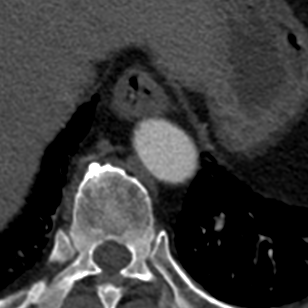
Transverse CT angiography image through the chest.
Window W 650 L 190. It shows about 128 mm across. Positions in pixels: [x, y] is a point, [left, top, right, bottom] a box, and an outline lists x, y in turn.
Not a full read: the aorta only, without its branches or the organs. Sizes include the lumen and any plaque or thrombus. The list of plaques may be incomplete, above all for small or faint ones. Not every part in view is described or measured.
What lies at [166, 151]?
Contrast-filled lumen of the descending thoracic aorta.
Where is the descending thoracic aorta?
Outline [149, 120, 168, 123, 188, 138, 194, 151, 194, 161, 191, 171, 183, 179, 160, 179, 139, 156, 136, 133, 142, 123].
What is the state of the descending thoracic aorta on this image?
No aneurysm, dissection or stenosis.
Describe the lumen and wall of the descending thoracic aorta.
Contrast-filled lumen: about 270 HU.
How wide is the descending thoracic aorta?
About 21 mm wide, cut at a slant.